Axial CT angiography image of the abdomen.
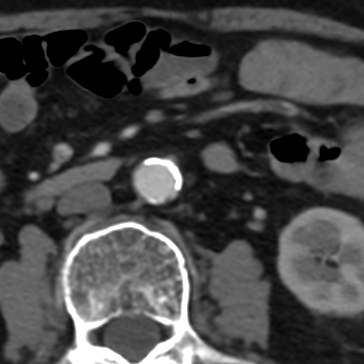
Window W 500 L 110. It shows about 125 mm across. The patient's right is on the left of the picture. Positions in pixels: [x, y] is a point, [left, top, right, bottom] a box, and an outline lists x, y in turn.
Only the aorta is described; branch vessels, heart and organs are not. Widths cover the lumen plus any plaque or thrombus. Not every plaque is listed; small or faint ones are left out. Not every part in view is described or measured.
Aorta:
Abdominal aorta [135, 154, 183, 204]: single lumen, without aneurysm or stenosis, diameter about 17 mm. Patent lumen: outline [153, 165, 161, 166, 173, 180, 171, 195, 159, 200, 146, 199, 136, 187, 145, 168], near 200 HU. Calcified plaque: [153, 161], on the anterior side.
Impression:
No aneurysm, dissection or stenosis here. Atherosclerosis, with aortic wall calcification.